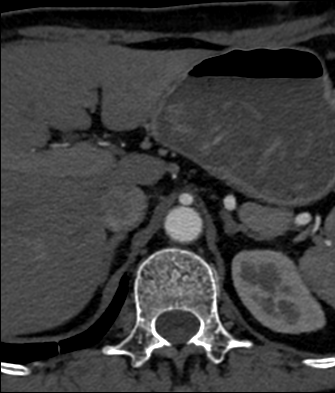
Transverse CT angiogram image through the aorta.
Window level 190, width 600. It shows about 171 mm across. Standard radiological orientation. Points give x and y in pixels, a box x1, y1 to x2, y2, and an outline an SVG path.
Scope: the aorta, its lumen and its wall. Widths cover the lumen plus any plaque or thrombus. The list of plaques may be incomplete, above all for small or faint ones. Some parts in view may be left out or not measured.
Aorta:
Aorta outline M178 208H189L199 219V231L189 240L176 239L166 229V219Z: not aneurysmal, dissected or narrowed, about 17 mm across. Contrast-filled lumen: about 270 HU.
Impression:
No aneurysm, dissection or stenosis here.